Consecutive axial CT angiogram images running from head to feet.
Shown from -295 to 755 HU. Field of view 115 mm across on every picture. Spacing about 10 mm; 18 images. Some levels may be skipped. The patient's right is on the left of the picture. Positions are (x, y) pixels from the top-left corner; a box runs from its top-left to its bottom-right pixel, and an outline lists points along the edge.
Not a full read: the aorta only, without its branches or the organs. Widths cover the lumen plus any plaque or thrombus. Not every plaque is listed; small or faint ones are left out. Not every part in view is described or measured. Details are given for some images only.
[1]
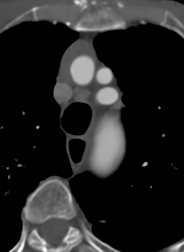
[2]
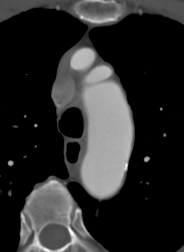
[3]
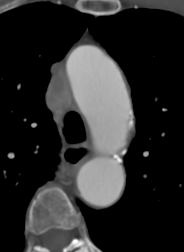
Image 3. Aortic arch (66, 45)-(132, 205): single lumen, without aneurysm or stenosis, cut lengthwise, about 32 mm wide. Wall calcification: (119, 160).
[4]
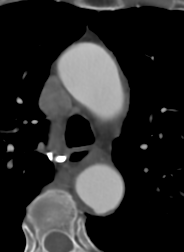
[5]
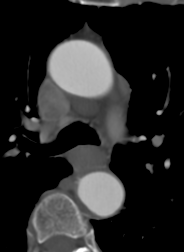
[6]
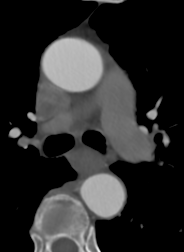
Image 4. Ascending aorta (58, 43)-(122, 118): no dissection or stenosis seen; the true width is hard to judge on this cut, about 34 mm wide, cut at a slant. Descending thoracic aorta (76, 165)-(122, 212): single lumen, without aneurysm or stenosis, about 30 mm across. Non-calcified plaque or thrombus: (86, 206), along the right posterior wall.
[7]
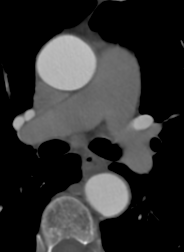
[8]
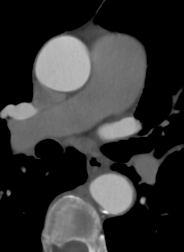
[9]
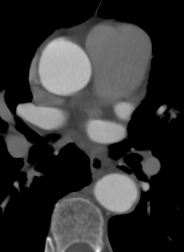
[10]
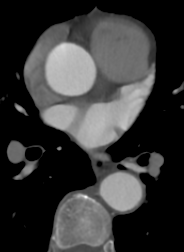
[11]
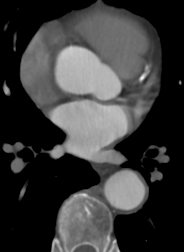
Image 11. Descending thoracic aorta (105, 171)-(144, 209): not aneurysmal, dissected or narrowed, measuring 25 by 24 mm.
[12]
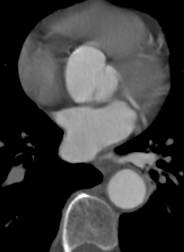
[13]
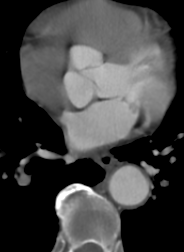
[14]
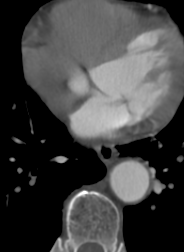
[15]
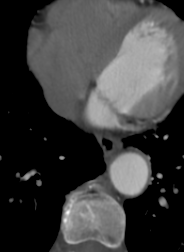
Image 12. Descending thoracic aorta (108, 170)-(145, 208): single lumen, without aneurysm or stenosis, about 24 mm across.
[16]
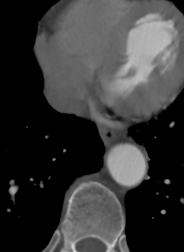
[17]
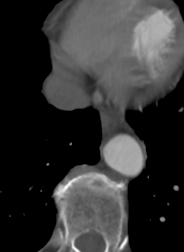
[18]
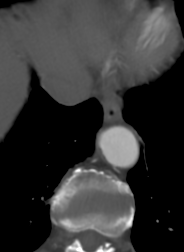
Image 18. Descending thoracic aorta (100, 127)-(136, 165): not aneurysmal, dissected or narrowed, short axis about 22 mm (oblique cut).
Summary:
Borderline calibre of the ascending aorta, seen from images 6 to 8. In the parts described, no dissection or stenosis on these images. Atherosclerosis, with calcified plaque and non-calcified plaque or thrombus.